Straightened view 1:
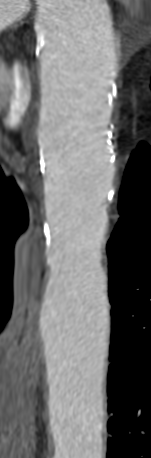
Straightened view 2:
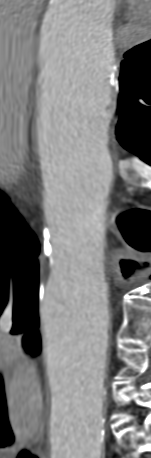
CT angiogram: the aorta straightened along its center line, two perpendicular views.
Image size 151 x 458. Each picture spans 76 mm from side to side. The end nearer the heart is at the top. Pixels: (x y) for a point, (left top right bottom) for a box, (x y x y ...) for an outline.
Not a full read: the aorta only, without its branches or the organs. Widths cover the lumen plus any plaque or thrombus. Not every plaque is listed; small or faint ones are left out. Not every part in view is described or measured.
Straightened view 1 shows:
Aorta from the ascending part to the descending thoracic part (35 0 119 457): mild dilatation in the descending part. Non-calcified wall material: (52 448); (103 435); (115 180). Wall calcification: (41 161); (42 43); (46 230); (110 134); (110 195); (114 91).
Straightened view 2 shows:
Aorta from the ascending part to the descending thoracic part (36 0 118 457): wider than usual in the descending part. Non-calcified wall material: (46 270). Wall calcification: (41 292); (47 250); (102 432).
IMPRESSION
Mild dilatation of the descending aorta. Atherosclerosis, with calcified and non-calcified wall material.